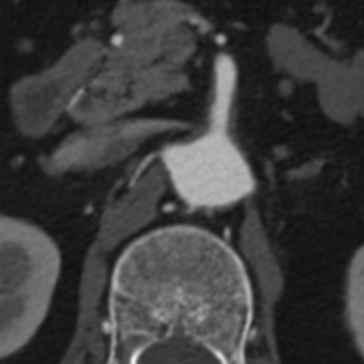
CT angiography of the aorta, axial slice.
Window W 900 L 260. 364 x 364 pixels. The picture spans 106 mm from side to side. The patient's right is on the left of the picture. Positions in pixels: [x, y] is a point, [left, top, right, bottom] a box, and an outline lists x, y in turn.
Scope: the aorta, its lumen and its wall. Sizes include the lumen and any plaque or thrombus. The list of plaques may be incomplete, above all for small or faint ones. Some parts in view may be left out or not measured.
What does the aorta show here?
Aorta outline [201, 136, 226, 136, 243, 157, 245, 174, 229, 204, 192, 207, 175, 188, 173, 169, 180, 150]: no aneurysm, dissection or stenosis, diameter about 21 mm.